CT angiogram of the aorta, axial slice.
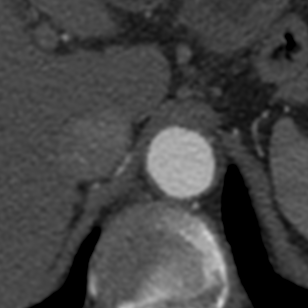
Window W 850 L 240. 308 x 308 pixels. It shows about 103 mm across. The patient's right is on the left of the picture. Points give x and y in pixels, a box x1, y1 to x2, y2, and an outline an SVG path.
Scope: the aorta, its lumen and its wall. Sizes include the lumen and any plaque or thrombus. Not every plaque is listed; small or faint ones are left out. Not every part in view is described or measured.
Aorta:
Aorta x1=149 y1=130 x2=216 y2=195: not aneurysmal, dissected or narrowed, 23 x 22 mm.
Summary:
No aneurysm, dissection or stenosis here.